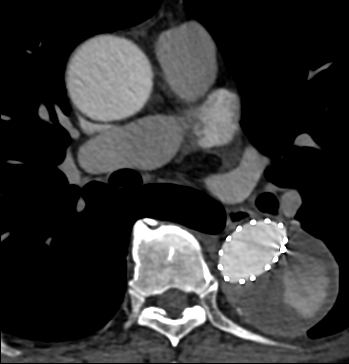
CT angiogram of the chest, axial slice.
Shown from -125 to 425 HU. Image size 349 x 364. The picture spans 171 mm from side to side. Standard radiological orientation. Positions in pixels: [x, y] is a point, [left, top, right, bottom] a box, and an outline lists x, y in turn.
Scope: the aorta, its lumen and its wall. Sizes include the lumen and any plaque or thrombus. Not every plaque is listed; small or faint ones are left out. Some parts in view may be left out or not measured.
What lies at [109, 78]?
Contrast-filled lumen of the ascending aorta.
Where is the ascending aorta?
Outline [98, 37, 126, 39, 145, 56, 149, 64, 148, 97, 136, 111, 119, 119, 101, 120, 90, 117, 78, 108, 68, 88, 68, 71, 76, 52, 86, 42].
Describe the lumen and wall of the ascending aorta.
Contrast-filled lumen: near 220 HU.
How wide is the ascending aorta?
Measuring 42 by 41 mm.
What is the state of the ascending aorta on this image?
Wider than usual; no dissection or stenosis.
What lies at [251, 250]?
True lumen of the descending aorta.
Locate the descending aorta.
Outline [257, 222, 276, 222, 292, 226, 320, 244, 335, 266, 337, 285, 333, 303, 326, 314, 307, 329, 286, 334, 262, 330, 251, 323, 232, 304, 225, 293, 220, 270, 222, 246, 235, 230].
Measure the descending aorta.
61 x 52 mm.
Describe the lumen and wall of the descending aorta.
True lumen: [251, 250], along the right anterior wall, about 290 HU. False lumen: outline [308, 288, 313, 289, 314, 294, 321, 291, 323, 295, 317, 301, 312, 301, 313, 305, 309, 313, 304, 313, 291, 303, 292, 299, 288, 293, 295, 293, 297, 299, 302, 297, 308, 303, 308, 298, 312, 294, 307, 291], on the left posterior side, near 160 HU. Non-calcified plaque or thrombus: outline [286, 225, 299, 230, 325, 249, 336, 270, 336, 295, 329, 310, 314, 325, 295, 333, 270, 333, 251, 323, 243, 315, 242, 310, 232, 304, 222, 282, 254, 281, 263, 271, 270, 269, 270, 265, 277, 261, 282, 252, 294, 255, 284, 246, 288, 240], on the left posterior side, about 50 HU. A stent is in place; its struts show as bright spots around the lumen.
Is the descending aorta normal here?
Dissected and aneurysmal.
The ascending aorta is spared here and on the rest of the scan: Stanford type B.